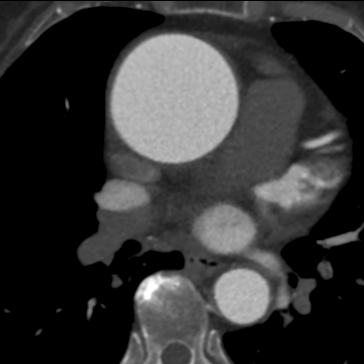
Axial CT angiogram image of the chest.
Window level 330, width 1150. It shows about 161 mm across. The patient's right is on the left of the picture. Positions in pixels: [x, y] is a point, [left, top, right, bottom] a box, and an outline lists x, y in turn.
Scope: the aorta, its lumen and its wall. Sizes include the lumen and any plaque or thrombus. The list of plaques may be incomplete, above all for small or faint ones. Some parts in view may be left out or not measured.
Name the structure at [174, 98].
Patent lumen of the ascending aorta.
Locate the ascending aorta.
[109, 33, 238, 162].
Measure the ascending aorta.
58 x 57 mm.
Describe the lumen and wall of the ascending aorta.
Patent lumen: near 550 HU.
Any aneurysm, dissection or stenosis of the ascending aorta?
Aneurysmal.
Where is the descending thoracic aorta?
[213, 268, 270, 324].
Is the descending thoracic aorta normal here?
Single lumen, without aneurysm or stenosis.
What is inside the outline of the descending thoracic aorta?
Patent lumen: near 560 HU.
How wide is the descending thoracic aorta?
Measuring 26 by 25 mm.